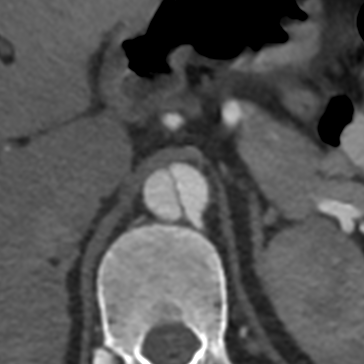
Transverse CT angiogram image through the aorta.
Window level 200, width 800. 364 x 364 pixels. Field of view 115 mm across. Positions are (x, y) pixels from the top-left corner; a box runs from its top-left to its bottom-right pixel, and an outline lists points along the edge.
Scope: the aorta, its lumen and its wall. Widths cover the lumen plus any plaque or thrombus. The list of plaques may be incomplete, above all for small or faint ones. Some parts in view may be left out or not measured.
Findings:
Aorta (146, 164)-(207, 218): dissection, 20 x 17 mm. True lumen: outline (172, 164) (193, 168) (207, 184) (207, 201) (196, 216) (189, 215) (180, 199) (178, 188) (182, 186) (172, 178) (169, 171), on the left side, about 360 HU. False lumen: outline (157, 170) (171, 173) (177, 188) (175, 197) (180, 213) (177, 218) (163, 218) (146, 203) (146, 181), along the right wall, near 310 HU.
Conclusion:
Dissection of the aorta.